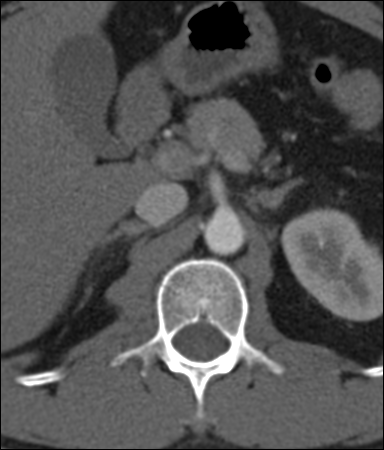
Axial CT angiogram image of the aorta.
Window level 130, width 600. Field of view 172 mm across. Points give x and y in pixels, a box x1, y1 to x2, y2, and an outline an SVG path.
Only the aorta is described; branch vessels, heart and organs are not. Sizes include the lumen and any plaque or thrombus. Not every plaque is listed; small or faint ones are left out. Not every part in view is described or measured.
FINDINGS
Aorta outline M221 207H228L234 213L242 230L239 246L229 252L215 251L206 238L207 225Z: normal, about 16 mm wide, cut at a slant. Lumen: about 230 HU.
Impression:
Normal aorta here.